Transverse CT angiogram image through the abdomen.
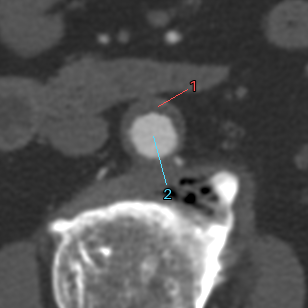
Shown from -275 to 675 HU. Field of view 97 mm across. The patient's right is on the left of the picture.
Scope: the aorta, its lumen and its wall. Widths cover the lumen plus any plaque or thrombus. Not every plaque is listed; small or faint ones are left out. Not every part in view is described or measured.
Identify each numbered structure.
1. Non-calcified plaque or thrombus in the abdominal aorta.
2. Lumen of the abdominal aorta.
No aneurysm, dissection or stenosis here. Atherosclerosis, with non-calcified plaque or thrombus.